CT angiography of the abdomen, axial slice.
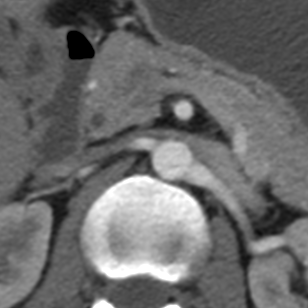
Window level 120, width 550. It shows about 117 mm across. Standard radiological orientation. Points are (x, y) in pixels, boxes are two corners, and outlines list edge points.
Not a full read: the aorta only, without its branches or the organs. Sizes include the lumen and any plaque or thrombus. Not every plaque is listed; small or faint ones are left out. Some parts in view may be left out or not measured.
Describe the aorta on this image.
Abdominal aorta: outline (166, 142) (180, 142) (191, 153) (194, 173) (190, 177) (165, 178) (155, 168) (155, 148)
- finding: normal
- size: measuring 17 by 14 mm